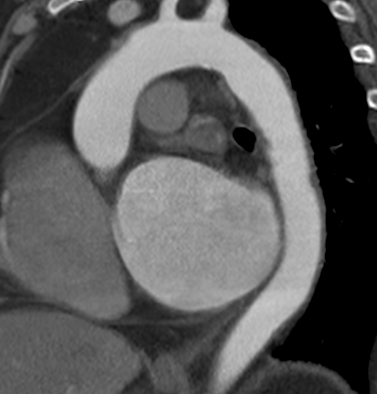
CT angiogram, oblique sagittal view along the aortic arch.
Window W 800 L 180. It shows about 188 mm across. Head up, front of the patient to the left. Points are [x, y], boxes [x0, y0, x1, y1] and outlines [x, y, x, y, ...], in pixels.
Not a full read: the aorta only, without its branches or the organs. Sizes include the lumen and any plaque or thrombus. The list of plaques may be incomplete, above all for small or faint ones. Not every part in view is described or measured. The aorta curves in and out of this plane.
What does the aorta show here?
Aorta from the ascending part to the descending thoracic part outline [174, 8, 187, 22, 220, 17, 223, 30, 283, 77, 321, 195, 319, 254, 306, 296, 220, 390, 226, 342, 286, 253, 286, 216, 252, 113, 220, 71, 189, 64, 143, 86, 129, 131, 74, 131, 79, 100, 115, 47, 156, 22, 161, 10]: single lumen, without aneurysm or stenosis, greatest width here about 26 mm. Non-calcified plaque or thrombus: [265, 142]; [309, 153]; [312, 178].